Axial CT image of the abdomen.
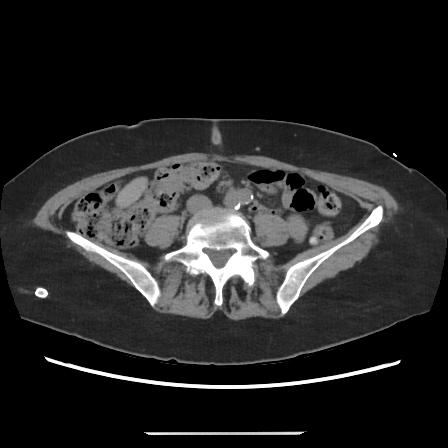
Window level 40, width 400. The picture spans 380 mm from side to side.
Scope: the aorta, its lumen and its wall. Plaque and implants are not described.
Aortic parts shown: abdominal aorta near its bifurcation.
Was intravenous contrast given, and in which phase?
No intravenous contrast. Attenuation in the aorta is near 50 HU.
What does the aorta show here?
No aortic aneurysm.